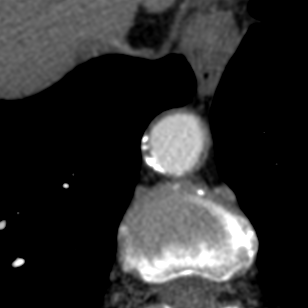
CT angiography of the chest, axial slice.
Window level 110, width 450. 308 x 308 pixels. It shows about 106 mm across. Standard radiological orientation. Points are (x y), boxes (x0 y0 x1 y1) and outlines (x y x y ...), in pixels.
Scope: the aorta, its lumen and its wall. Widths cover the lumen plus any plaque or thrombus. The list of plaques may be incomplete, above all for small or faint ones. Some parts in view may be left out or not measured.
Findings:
Descending thoracic aorta outline (166 112 193 116 205 128 205 152 192 177 156 172 144 160 142 138): single lumen, without aneurysm or stenosis, measuring 23 by 22 mm. Contrast-filled lumen: (177 142). Calcified plaque: (145 139), on the right side; (150 161), on the right posterior side.
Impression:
No aneurysm, dissection or stenosis here. Atherosclerosis, with aortic wall calcification.